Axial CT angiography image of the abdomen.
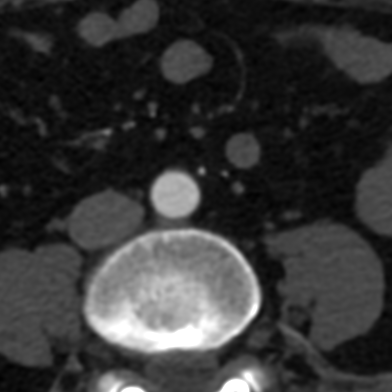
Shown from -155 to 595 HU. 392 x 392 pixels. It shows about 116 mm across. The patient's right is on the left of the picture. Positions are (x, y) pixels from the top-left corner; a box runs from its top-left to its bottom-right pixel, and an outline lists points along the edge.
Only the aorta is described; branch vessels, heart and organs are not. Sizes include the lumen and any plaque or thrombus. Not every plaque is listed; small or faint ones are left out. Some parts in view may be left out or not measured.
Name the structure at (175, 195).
Contrast-filled lumen of the abdominal aorta.
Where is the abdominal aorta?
(152, 172)-(197, 216).
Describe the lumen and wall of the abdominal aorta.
Contrast-filled lumen: near 350 HU.
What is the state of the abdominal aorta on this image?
Unremarkable.
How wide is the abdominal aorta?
Diameter about 14 mm.